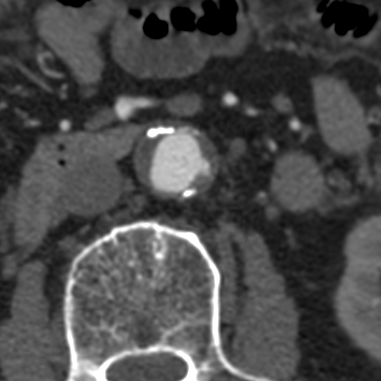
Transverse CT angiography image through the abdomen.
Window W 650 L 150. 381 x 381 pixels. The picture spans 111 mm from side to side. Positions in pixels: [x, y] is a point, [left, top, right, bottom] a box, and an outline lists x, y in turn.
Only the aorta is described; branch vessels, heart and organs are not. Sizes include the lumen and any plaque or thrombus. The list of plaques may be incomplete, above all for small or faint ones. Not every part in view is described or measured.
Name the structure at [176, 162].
Lumen of the abdominal aorta.
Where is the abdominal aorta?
Outline [161, 124, 186, 124, 207, 140, 212, 150, 212, 173, 198, 194, 186, 199, 163, 199, 142, 183, 137, 173, 137, 150, 146, 132].
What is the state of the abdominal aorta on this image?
Not aneurysmal, dissected or narrowed.
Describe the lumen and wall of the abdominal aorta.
Lumen: outline [179, 131, 194, 139, 207, 169, 194, 175, 187, 190, 165, 190, 151, 178, 153, 159, 167, 134]. Non-calcified plaque or thrombus: outline [145, 138, 158, 142, 150, 168, 152, 182, 159, 189, 178, 191, 178, 199, 163, 199, 142, 183, 137, 173, 137, 150], along the right wall; [201, 178], on the left posterior side; outline [199, 134, 212, 150, 210, 163, 199, 155, 194, 138], on the left anterior side. Calcified plaque: [152, 132], along the anterior wall; [187, 193], on the left posterior side.
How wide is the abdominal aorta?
About 23 mm across.